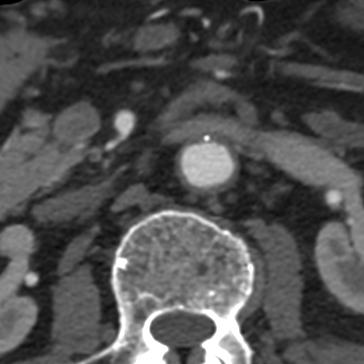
CT angiogram of the abdomen, axial slice.
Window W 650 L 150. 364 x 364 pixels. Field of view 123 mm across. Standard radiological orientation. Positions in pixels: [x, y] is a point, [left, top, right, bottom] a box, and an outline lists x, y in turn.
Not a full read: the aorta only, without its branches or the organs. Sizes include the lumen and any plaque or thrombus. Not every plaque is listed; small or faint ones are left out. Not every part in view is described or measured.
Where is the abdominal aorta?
Outline [204, 131, 223, 135, 236, 148, 240, 160, 236, 179, 223, 192, 211, 196, 191, 192, 179, 180, 175, 168, 179, 148, 192, 135].
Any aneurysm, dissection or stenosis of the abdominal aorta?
Wall thickening from plaque or thrombus, without a tight stenosis.
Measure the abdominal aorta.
About 22 mm across.
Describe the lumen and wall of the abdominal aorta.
Lumen: [206, 164], 55% of the cross-section. Non-calcified plaque or thrombus: [197, 138], on the right anterior side; [214, 190], along the posterior wall; [219, 139], on the left anterior side. Wall calcification: [206, 138], on the anterior side.